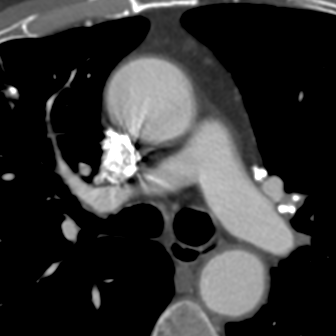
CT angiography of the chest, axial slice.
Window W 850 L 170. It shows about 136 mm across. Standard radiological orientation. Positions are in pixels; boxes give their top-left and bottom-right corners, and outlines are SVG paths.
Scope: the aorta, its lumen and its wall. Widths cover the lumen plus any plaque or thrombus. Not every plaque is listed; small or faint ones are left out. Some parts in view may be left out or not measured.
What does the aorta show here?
Ascending aorta: outline M139 59L164 60L176 67L188 82L193 115L189 126L181 134L165 140L136 137L109 110L111 80L124 65Z
- finding: no aneurysm, dissection or stenosis
- size: diameter about 34 mm
Descending thoracic aorta: outline M227 251L252 254L262 266L261 294L244 313L214 311L200 292L204 267L215 256Z
- finding: not aneurysmal, dissected or narrowed
- size: about 26 mm across